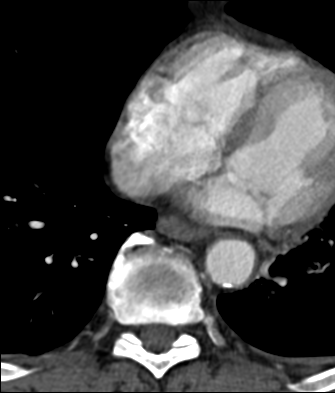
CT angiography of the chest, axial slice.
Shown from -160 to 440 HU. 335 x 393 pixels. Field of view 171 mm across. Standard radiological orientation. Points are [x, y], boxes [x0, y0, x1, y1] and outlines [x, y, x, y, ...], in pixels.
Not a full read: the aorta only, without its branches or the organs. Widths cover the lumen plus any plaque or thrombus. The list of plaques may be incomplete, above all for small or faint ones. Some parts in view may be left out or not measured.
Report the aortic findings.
Descending thoracic aorta: [207, 234, 253, 287]
- finding: single lumen, without aneurysm or stenosis
- size: diameter about 25 mm
- patent lumen: near 280 HU
- non-calcified wall material: [231, 237], on the anterior side, about 50 HU
- wall calcification: [228, 285], along the posterior wall